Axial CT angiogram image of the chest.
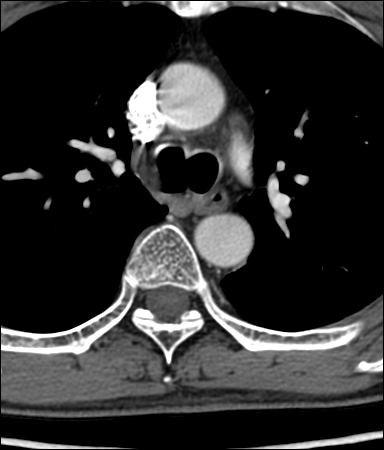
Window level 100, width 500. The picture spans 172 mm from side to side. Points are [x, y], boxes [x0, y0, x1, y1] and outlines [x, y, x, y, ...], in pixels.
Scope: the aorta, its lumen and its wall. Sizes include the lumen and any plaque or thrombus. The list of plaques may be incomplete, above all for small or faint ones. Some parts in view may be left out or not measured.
Aorta:
Ascending aorta [162, 63, 222, 128]: single lumen, without aneurysm or stenosis, about 26 mm wide, cut at a slant. Lumen: near 220 HU.
Descending aorta [195, 215, 251, 266]: single lumen, without aneurysm or stenosis, 26 x 23 mm.
IMPRESSION
No aneurysm, dissection or stenosis here.